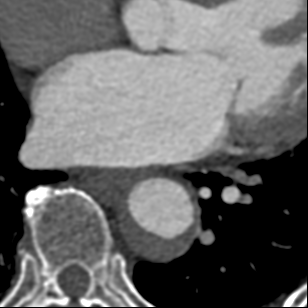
CT angiography of the chest, axial slice.
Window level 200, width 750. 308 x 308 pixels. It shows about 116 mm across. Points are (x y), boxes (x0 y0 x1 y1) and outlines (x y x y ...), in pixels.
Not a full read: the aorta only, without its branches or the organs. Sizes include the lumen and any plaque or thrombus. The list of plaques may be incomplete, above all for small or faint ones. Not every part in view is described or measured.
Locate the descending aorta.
(122 178 193 257).
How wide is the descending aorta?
Diameter about 29 mm.
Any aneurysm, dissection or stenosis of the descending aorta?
Not aneurysmal, dissected or narrowed.
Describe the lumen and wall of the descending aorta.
Patent lumen: outline (151 178 164 178 179 184 192 204 192 223 172 238 147 231 130 212 129 194 138 184), along the anterior wall, about 330 HU. Non-calcified wall material: (151 245), on the posterior side, about 80 HU.